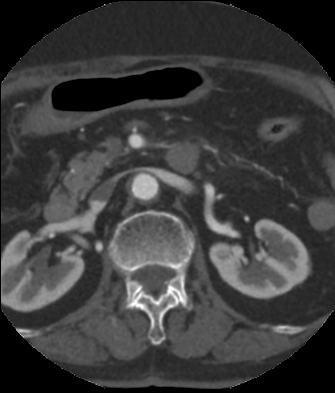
Axial CT angiography image of the abdomen.
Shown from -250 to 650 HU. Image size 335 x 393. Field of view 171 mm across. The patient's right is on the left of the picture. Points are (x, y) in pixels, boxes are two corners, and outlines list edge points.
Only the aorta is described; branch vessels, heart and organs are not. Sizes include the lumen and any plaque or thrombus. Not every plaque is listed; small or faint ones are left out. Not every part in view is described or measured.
FINDINGS
Abdominal aorta (131, 173)-(160, 202): single lumen, without aneurysm or stenosis, diameter about 16 mm. Contrast-filled lumen: outline (140, 173) (143, 174) (143, 181) (146, 185) (151, 183) (151, 177) (154, 177) (158, 184) (156, 193) (149, 199) (139, 198) (140, 193) (135, 189) (134, 179).
Impression:
No aneurysm, dissection or stenosis here.